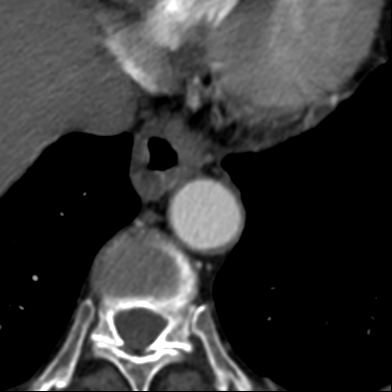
CT angiography of the aorta, axial slice.
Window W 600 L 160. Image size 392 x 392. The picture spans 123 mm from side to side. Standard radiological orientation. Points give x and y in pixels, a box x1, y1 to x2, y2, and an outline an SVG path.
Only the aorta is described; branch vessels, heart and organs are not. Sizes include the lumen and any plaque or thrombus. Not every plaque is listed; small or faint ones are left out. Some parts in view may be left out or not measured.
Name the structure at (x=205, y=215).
Lumen of the aorta.
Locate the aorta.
Outline M195 181L218 183L238 207V235L222 253L199 251L173 225L175 196Z.
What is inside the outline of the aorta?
Lumen: near 280 HU. Non-calcified wall material: (x=220, y=249), on the left posterior side.
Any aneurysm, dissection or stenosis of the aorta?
No aneurysm, dissection or stenosis.
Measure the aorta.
24 x 20 mm.